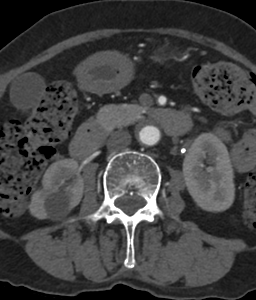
Transverse CT angiogram image through the abdomen.
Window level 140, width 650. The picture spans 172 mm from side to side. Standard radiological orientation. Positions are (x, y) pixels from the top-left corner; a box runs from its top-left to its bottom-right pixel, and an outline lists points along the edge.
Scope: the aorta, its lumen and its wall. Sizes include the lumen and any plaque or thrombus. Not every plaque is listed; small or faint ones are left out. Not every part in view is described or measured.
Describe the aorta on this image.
Abdominal aorta: outline (140, 120) (152, 120) (158, 126) (159, 138) (155, 143) (151, 145) (142, 145) (137, 140) (137, 123)
- finding: not aneurysmal, dissected or narrowed
- size: diameter about 17 mm
- patent lumen: outline (148, 125) (156, 127) (159, 131) (158, 140) (151, 145) (143, 143) (139, 138) (141, 129)
- non-calcified plaque or thrombus: outline (140, 120) (152, 120) (157, 125) (148, 124) (142, 127) (137, 139) (137, 123), along the right anterior wall, about 50 HU